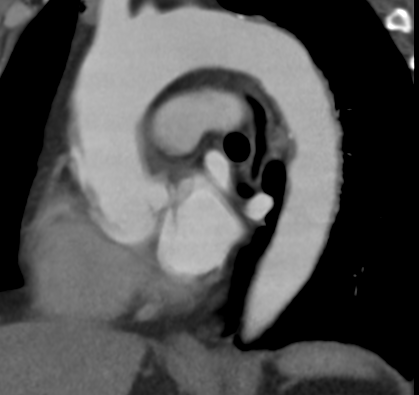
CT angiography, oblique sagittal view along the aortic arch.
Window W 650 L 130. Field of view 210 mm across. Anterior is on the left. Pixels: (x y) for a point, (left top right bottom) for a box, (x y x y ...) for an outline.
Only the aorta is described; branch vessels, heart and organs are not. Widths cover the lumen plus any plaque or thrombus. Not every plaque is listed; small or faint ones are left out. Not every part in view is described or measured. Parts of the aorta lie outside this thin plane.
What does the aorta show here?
Aorta from the ascending part to the descending thoracic part: (73 2 341 327)
- finding: mildly dilated in the ascending part and in the arch
- size: greatest width here about 40 mm
- non-calcified wall material: outline (291 146 295 146 298 151 295 159 288 158), about 50 HU